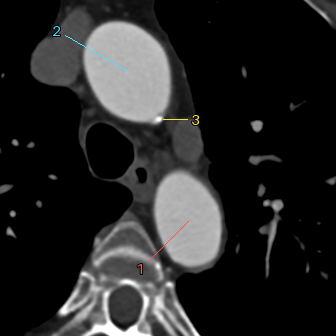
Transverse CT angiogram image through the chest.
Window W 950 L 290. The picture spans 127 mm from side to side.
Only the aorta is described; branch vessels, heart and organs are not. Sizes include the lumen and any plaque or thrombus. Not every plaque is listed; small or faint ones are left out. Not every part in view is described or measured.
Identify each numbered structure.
1. Patent lumen of the descending aorta.
2. Patent lumen of the ascending aorta.
3. Wall calcification in the ascending aorta.
No aneurysm, dissection or stenosis here. Atherosclerosis, with aortic wall calcification.